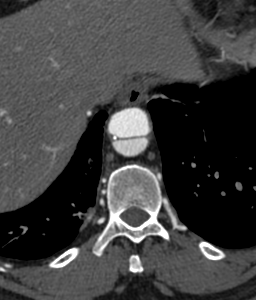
CT angiogram of the chest, axial slice.
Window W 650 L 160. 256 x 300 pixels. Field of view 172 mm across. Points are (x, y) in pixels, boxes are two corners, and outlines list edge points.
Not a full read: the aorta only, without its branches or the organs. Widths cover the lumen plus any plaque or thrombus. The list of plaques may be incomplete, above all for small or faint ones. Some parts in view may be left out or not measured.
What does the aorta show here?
Descending aorta (108, 107)-(150, 156): dissection, 34 x 28 mm. True lumen: outline (145, 137) (147, 138) (145, 148) (135, 155) (123, 155) (113, 146) (113, 143) (119, 138) (132, 141), on the posterior side. False lumen: (130, 123), on the anterior side, about 400 HU.